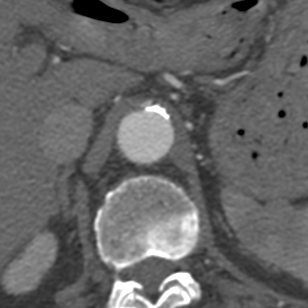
Axial CT angiography image of the aorta.
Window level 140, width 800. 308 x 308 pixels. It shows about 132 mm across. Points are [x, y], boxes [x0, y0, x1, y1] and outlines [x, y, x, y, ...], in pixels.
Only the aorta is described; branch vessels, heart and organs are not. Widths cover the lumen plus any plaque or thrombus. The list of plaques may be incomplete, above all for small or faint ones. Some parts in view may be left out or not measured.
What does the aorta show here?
Aorta: [119, 105, 172, 160]
- finding: single lumen, without aneurysm or stenosis
- size: diameter about 24 mm
- lumen: about 280 HU
- wall calcification: [156, 108], on the left anterior side